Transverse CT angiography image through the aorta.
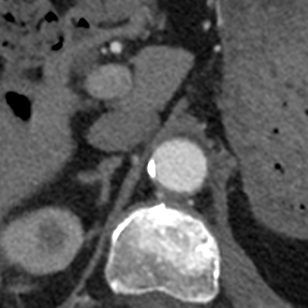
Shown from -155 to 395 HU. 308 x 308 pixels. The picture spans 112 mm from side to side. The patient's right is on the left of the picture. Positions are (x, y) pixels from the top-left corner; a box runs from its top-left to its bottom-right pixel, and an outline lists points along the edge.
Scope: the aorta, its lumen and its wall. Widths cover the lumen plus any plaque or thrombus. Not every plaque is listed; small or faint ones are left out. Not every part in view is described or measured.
Findings:
Aorta (148, 139)-(206, 192): single lumen, without aneurysm or stenosis, measuring 22 by 20 mm. Calcified plaque: (151, 168), on the right side.
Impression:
No aneurysm, dissection or stenosis here. Atherosclerosis, with calcified plaque.